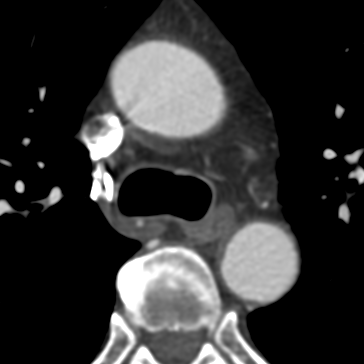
CT angiography of the chest, axial slice.
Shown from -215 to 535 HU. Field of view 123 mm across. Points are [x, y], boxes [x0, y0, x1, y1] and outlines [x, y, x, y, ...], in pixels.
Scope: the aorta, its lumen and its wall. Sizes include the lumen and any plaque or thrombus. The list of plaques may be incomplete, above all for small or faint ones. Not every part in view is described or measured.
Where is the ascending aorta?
Outline [152, 40, 183, 46, 195, 52, 213, 70, 221, 86, 223, 110, 207, 130, 192, 136, 149, 132, 135, 126, 117, 106, 112, 91, 115, 63, 124, 52].
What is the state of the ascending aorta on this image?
No aneurysm, dissection or stenosis.
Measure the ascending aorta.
Short axis about 31 mm (oblique cut).
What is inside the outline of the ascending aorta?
Lumen: about 350 HU.
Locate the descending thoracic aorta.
Outline [253, 222, 280, 228, 291, 239, 296, 254, 295, 276, 273, 300, 242, 298, 226, 284, 220, 270, 218, 251, 222, 241, 231, 232].
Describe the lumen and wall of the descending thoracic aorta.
Lumen: near 330 HU.
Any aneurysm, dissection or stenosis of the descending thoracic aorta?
Not aneurysmal, dissected or narrowed.
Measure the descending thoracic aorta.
27 x 26 mm.